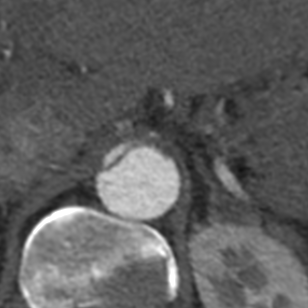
Axial CT angiography image of the aorta.
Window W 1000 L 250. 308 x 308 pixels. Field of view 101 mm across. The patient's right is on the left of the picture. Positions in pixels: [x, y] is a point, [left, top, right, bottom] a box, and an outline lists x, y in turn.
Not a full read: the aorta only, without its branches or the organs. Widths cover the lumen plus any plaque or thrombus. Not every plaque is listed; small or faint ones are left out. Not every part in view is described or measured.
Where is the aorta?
[97, 145, 179, 222].
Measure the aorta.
Measuring 27 by 26 mm.
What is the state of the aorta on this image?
Dissection, with two lumens.
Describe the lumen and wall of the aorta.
True lumen: outline [120, 145, 127, 146, 125, 153, 105, 164, 105, 155], on the right anterior side. False lumen: outline [144, 149, 160, 155, 162, 161, 173, 166, 177, 197, 154, 218, 120, 222, 103, 203, 97, 189, 97, 176, 103, 170, 113, 170, 132, 151], near 490 HU.